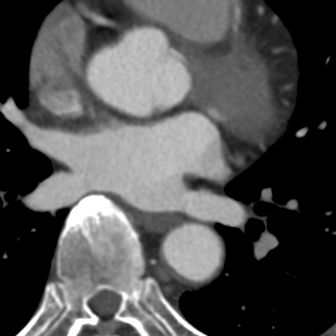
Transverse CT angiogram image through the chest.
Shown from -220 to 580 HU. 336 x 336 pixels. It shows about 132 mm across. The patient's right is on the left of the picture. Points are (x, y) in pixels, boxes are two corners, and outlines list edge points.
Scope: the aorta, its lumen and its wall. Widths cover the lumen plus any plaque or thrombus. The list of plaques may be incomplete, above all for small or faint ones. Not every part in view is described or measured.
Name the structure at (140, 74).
Contrast-filled lumen of the proximal ascending aorta.
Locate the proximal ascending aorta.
(86, 28)-(191, 115).
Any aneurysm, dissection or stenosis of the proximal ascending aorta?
Single lumen, without aneurysm or stenosis.
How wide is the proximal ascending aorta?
Short axis about 33 mm (oblique cut).
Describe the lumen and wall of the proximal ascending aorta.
Contrast-filled lumen: near 360 HU.
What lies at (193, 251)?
Contrast-filled lumen of the descending thoracic aorta.
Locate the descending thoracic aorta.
(163, 224)-(222, 281).
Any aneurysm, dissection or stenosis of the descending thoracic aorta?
No aneurysm, dissection or stenosis.
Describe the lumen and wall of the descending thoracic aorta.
Contrast-filled lumen: near 350 HU.
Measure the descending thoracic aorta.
About 23 mm across.